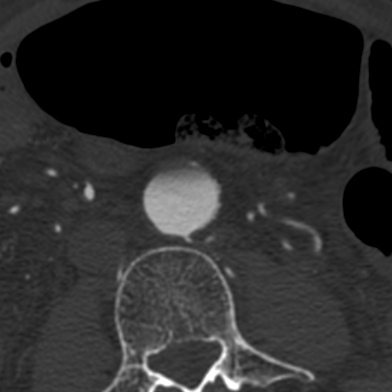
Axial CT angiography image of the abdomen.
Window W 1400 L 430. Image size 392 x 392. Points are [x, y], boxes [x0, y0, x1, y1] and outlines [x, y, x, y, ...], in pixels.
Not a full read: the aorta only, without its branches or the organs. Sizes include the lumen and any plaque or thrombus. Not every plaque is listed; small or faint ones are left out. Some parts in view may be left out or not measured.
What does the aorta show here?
Abdominal aorta: [144, 161, 218, 238]
- finding: no dissection or stenosis seen
- patent lumen: near 620 HU